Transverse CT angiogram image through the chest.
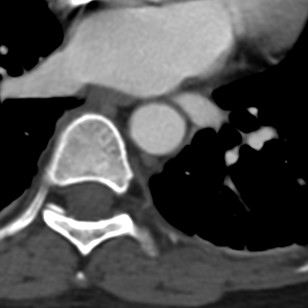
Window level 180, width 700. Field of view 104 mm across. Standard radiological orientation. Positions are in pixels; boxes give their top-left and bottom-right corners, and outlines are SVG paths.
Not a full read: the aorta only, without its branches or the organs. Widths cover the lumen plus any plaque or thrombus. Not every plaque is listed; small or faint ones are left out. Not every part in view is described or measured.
Findings:
Descending thoracic aorta x1=130 y1=104 x2=184 y2=154: single lumen, without aneurysm or stenosis, diameter about 18 mm.
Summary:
No aneurysm, dissection or stenosis here.